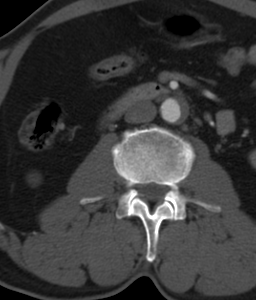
Transverse CT angiography image through the abdomen.
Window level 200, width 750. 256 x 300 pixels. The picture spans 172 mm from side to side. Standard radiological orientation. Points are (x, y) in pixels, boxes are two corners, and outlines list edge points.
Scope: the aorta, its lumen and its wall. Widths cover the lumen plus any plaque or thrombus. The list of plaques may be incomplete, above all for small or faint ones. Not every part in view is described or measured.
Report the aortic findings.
Abdominal aorta (159, 96)-(188, 123): non-enhancing thickening of the wall, measuring 20 by 19 mm. Contrast-filled lumen: outline (167, 99) (174, 100) (179, 107) (179, 116) (174, 121) (165, 119) (162, 114) (161, 107), on the right side, 50% of the cross-section, about 290 HU. Wall thickening: (184, 107), on the left side.